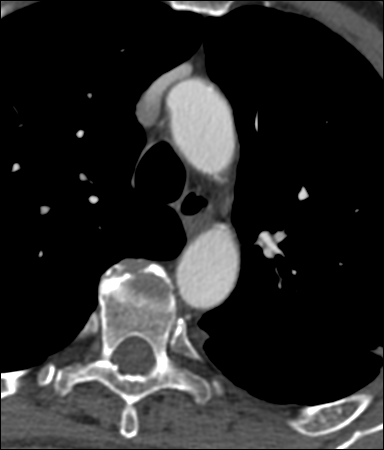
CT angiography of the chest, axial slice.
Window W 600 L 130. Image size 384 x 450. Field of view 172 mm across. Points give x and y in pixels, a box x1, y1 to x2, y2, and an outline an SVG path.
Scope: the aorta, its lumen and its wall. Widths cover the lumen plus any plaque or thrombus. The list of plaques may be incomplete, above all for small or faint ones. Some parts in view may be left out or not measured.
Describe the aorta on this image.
Ascending aorta x1=168 y1=81 x2=233 y2=185: single lumen, without aneurysm or stenosis, cut lengthwise, about 26 mm wide. Lumen: about 290 HU.
Descending aorta x1=177 y1=225 x2=236 y2=306: not aneurysmal, dissected or narrowed, short axis about 25 mm (oblique cut).